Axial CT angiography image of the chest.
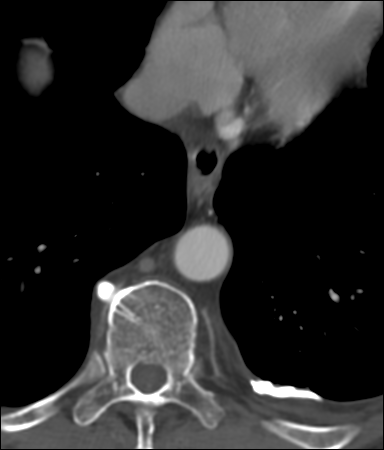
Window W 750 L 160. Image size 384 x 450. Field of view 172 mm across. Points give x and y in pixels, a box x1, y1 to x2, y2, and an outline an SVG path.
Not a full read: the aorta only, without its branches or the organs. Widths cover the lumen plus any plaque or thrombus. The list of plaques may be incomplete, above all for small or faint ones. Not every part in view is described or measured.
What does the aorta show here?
Descending thoracic aorta: outline M199 227H208L221 234L227 246L224 266L210 278H192L177 266L176 252L180 240L189 231Z
- finding: single lumen, without aneurysm or stenosis
- size: about 23 mm across